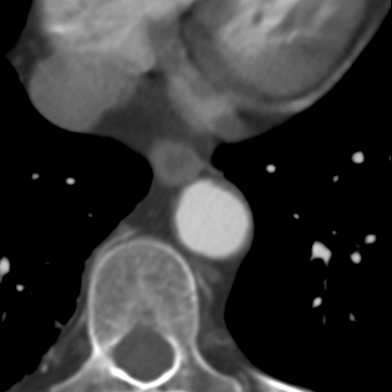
Transverse CT angiogram image through the chest.
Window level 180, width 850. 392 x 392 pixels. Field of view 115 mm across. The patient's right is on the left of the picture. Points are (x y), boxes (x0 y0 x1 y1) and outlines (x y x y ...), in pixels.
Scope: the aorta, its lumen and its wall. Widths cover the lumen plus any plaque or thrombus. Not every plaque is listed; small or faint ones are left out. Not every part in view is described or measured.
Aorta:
Descending aorta outline (195 181 230 185 249 207 251 228 247 239 225 258 198 258 188 253 174 234 174 207 181 193): no aneurysm, dissection or stenosis, about 23 mm across.
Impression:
No aneurysm, dissection or stenosis here.